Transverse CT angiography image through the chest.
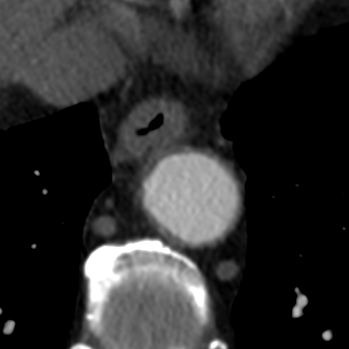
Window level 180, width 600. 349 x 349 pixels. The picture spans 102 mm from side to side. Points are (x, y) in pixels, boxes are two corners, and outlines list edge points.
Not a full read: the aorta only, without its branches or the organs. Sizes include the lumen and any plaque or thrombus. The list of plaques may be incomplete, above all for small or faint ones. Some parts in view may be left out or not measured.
FINDINGS
Descending thoracic aorta outline (172, 155) (203, 155) (214, 160) (235, 185) (233, 215) (216, 237) (203, 241) (181, 239) (144, 204) (144, 183): single lumen, without aneurysm or stenosis, about 26 mm across.
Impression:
No aneurysm, dissection or stenosis here.